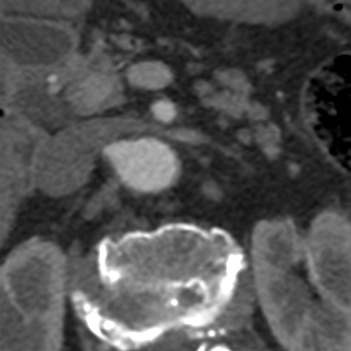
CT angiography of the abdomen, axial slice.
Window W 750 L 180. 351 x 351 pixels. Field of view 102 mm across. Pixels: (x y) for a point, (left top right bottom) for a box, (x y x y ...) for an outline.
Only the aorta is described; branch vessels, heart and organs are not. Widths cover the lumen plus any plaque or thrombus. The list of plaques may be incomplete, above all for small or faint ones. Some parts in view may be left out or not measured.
FINDINGS
Abdominal aorta (112 140 175 190): not aneurysmal, dissected or narrowed, short axis about 14 mm (oblique cut).
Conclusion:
No aneurysm, dissection or stenosis here.